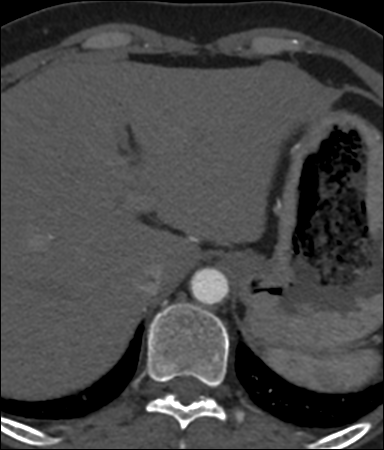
CT angiogram of the aorta, axial slice.
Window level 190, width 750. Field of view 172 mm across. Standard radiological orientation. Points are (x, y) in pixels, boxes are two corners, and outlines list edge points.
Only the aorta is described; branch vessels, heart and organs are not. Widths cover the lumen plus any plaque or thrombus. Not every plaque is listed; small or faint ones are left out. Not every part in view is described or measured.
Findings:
Aorta (192, 270)-(227, 302): no aneurysm, dissection or stenosis, 16 x 15 mm.
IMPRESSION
No aneurysm, dissection or stenosis here.